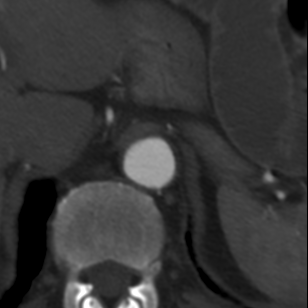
Axial CT angiography image of the aorta.
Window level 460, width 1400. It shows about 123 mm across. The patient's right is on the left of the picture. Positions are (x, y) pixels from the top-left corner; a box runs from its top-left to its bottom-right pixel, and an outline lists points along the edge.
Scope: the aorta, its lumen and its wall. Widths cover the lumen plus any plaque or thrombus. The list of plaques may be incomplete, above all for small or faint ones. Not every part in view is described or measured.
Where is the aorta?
Outline (146, 138) (163, 139) (175, 161) (173, 175) (160, 188) (139, 185) (124, 171) (124, 154) (136, 141).
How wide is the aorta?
Measuring 21 by 20 mm.
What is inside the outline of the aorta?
Patent lumen: near 630 HU.
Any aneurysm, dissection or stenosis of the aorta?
Not aneurysmal, dissected or narrowed.